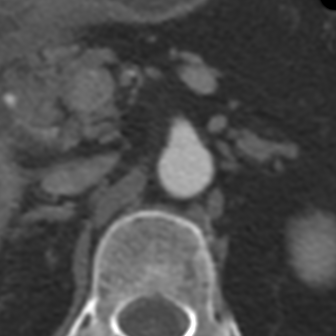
CT angiography of the aorta, axial slice.
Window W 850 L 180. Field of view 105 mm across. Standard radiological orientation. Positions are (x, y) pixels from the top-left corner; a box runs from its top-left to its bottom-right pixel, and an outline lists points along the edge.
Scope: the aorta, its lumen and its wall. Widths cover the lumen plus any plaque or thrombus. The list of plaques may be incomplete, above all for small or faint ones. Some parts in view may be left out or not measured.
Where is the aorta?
(161, 140)-(209, 193).
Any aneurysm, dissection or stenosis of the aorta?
Not aneurysmal, dissected or narrowed.
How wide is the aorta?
17 x 15 mm.
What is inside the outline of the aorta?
Patent lumen: near 320 HU.